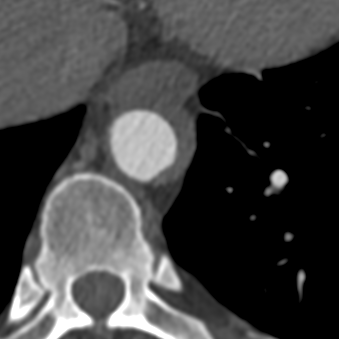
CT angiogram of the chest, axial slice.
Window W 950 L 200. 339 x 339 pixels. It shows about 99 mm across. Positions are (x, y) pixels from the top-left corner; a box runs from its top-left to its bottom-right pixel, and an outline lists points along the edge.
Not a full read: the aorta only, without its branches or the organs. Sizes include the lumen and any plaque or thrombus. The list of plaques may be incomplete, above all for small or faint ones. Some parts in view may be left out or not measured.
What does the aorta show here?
Descending thoracic aorta (111, 94)-(192, 185): non-enhancing wall thickening beside the lumen, 27 x 24 mm. Contrast-filled lumen: (143, 143), on the right posterior side, 60% of the cross-section. Wall thickening: outline (143, 94) (169, 96) (186, 111) (192, 124) (190, 161) (176, 178) (162, 185) (149, 185) (148, 181) (175, 161) (177, 138) (170, 124) (155, 111) (124, 111) (129, 101), along the left anterior wall.